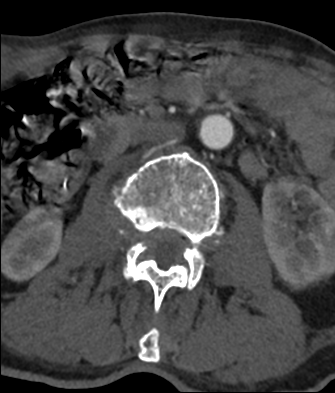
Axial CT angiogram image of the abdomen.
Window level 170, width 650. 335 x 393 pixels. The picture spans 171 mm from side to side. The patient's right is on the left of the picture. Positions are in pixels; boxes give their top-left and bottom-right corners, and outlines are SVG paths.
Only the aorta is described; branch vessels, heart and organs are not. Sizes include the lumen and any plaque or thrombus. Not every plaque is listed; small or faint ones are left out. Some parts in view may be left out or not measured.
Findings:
Abdominal aorta outline M212 114L224 115L232 126L230 141L220 148L207 147L198 138L199 122L207 115Z: no aneurysm, dissection or stenosis, 19 x 18 mm. Patent lumen: about 290 HU.
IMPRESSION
No aneurysm, dissection or stenosis here.